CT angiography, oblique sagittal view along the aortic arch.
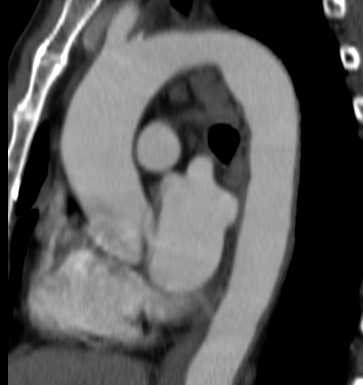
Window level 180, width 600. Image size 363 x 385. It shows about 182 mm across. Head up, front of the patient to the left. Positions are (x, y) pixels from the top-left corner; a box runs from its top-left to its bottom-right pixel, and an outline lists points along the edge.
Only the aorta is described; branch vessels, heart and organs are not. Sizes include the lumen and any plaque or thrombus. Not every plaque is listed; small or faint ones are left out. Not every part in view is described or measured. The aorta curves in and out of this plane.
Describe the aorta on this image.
[{"segment": "aorta from the ascending part to the descending thoracic part", "location": "outline (212, 30) (263, 46) (291, 77) (298, 104) (297, 190) (284, 272) (234, 384) (180, 384) (225, 297) (237, 248) (247, 159) (247, 124) (238, 102) (213, 62) (184, 65) (147, 100) (130, 154) (145, 202) (143, 218) (98, 218) (86, 208) (70, 183) (61, 138) (71, 99) (107, 36)", "finding": "borderline calibre in the ascending part; not dissected or narrowed", "size": "up to about 35 mm wide on this picture", "non-calcified wall material": "outline (246, 160) (249, 161) (250, 169) (250, 180) (247, 184) (245, 183); (282, 270); (295, 178)"}]